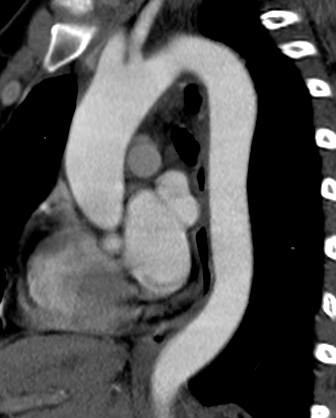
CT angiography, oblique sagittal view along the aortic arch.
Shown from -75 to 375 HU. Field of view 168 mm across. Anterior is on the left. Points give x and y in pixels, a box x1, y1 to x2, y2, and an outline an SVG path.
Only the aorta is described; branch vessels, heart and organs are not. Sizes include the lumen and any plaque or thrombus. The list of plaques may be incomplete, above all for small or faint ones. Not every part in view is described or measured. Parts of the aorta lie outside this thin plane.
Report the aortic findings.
Aorta from the ascending part to the descending thoracic part outline M183 34L235 54L255 94L245 176L251 277L230 337L179 385L168 417H159L152 395L155 362L169 339L204 308L216 279L207 87L184 69L158 96L124 152L121 200H76L65 152L74 113L96 71L134 51L151 58Z: single lumen, without aneurysm or stenosis, up to about 32 mm wide on this picture.